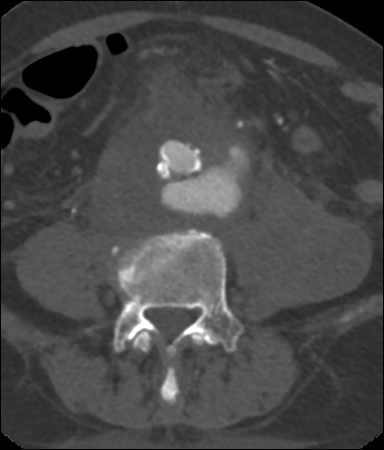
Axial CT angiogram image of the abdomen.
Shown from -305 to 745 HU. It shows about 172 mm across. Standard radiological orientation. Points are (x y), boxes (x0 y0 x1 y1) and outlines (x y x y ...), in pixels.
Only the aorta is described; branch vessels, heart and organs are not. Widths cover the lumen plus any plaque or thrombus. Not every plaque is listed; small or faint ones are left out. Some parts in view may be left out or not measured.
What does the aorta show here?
Abdominal aorta (132 105 252 228): aneurysmal, measuring 62 by 48 mm. Patent lumen: outline (179 143 188 144 189 150 196 158 191 173 177 173 175 168 178 166 174 165 168 156 167 147 177 146), on the right anterior side; outline (210 168 233 169 239 198 232 210 219 216 213 212 188 212 176 209 162 201 162 191 168 183 195 179 203 176), on the posterior side. Non-calcified plaque or thrombus: outline (168 105 228 117 245 135 248 148 236 143 228 151 234 167 205 168 206 161 196 147 177 140 167 141 158 149 156 171 165 181 158 197 137 175 132 150 143 114), along the right anterior wall; outline (240 164 246 168 251 180 252 208 231 227 195 227 171 219 170 212 183 216 191 213 213 213 220 218 231 212 240 198 235 172), along the left posterior wall. Calcified plaque: (160 166), along the right wall; (196 151); (197 166).